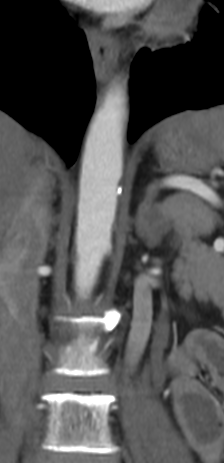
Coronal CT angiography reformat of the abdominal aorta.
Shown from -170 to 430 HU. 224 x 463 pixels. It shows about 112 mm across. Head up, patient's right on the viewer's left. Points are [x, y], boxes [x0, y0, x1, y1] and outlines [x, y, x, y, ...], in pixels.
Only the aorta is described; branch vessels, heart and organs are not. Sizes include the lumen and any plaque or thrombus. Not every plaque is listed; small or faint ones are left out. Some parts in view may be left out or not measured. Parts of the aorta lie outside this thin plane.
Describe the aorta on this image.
Aorta from the diaphragm to the abdominal part: outline [112, 92, 120, 92, 123, 110, 120, 119, 120, 175, 116, 182, 116, 185, 120, 186, 120, 193, 114, 201, 108, 246, 99, 260, 89, 288, 81, 289, 77, 283, 80, 259, 77, 231, 83, 162, 91, 127, 97, 113]
- finding: single lumen, without aneurysm or stenosis
- size: greatest width here about 18 mm
- calcified plaque: [119, 190]